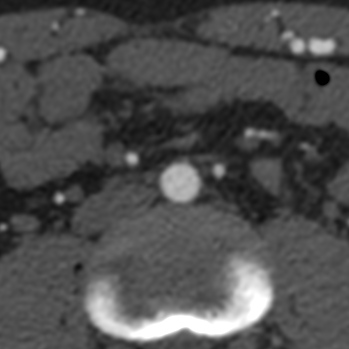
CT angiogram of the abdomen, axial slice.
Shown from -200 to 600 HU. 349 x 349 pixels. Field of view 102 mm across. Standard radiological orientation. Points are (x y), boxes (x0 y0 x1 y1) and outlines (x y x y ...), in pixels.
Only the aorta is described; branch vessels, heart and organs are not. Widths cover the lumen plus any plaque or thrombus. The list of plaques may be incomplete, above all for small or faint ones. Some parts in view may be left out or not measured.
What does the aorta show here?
Abdominal aorta outline (171 167 188 167 195 174 195 191 186 200 176 200 164 188 164 174): single lumen, without aneurysm or stenosis, about 10 mm across. Lumen: about 360 HU.